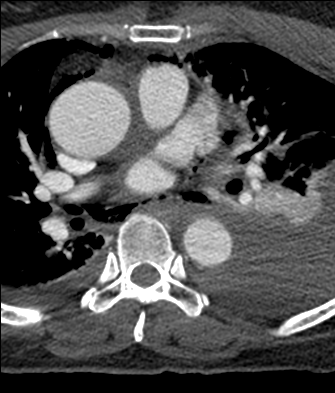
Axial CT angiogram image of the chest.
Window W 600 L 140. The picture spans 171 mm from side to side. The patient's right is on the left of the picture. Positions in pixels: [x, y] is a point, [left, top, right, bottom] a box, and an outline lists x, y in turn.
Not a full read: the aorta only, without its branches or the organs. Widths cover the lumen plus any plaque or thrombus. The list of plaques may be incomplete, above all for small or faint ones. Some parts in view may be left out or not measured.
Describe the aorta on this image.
Ascending aorta: [50, 81, 130, 156]
- finding: wider than usual
- size: diameter about 40 mm
Descending aorta: [183, 217, 231, 265]
- finding: no aneurysm, dissection or stenosis
- size: measuring 26 by 23 mm
- contrast-filled lumen: near 270 HU